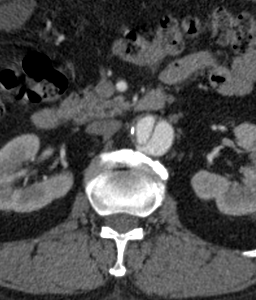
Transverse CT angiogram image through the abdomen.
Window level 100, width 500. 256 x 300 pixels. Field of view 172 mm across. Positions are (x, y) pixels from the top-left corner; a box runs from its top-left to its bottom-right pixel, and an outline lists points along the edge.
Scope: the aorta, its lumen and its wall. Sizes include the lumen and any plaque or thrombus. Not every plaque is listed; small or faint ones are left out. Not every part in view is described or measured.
FINDINGS
Abdominal aorta outline (145, 116) (156, 117) (167, 123) (172, 129) (170, 145) (161, 154) (146, 153) (140, 149) (133, 140) (130, 126): dissection, 29 x 25 mm. True lumen: (144, 128), on the right anterior side, near 230 HU. False lumen: outline (162, 121) (167, 123) (172, 129) (170, 145) (161, 154) (144, 152) (142, 150) (153, 137) (158, 123), on the left posterior side, about 220 HU. Non-calcified plaque or thrombus: outline (154, 117) (158, 118) (160, 121) (153, 131), on the anterior side. Calcified plaque: (132, 130), along the right wall.
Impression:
Dissection of the abdominal aorta. Calcified plaque.